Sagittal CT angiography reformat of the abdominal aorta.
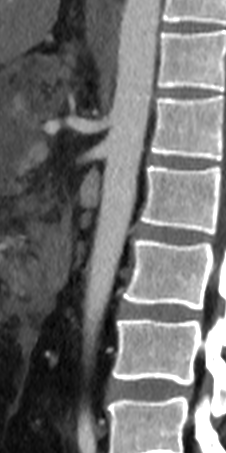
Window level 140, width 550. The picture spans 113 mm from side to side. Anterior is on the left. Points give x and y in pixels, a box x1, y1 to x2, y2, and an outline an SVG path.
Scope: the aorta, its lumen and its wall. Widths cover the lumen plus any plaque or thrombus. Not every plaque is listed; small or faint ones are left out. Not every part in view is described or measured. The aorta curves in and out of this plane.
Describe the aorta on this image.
[{"segment": "aorta from the descending thoracic part to the abdominal part", "location": "outline M127 0H159L153 79L126 233L100 315L88 318L86 313L92 258L100 224L104 174L107 167V159L100 154V144L110 134L111 129L104 121L114 106L118 86L119 36L122 14Z", "finding": "normal", "size": "greatest width here about 18 mm"}]